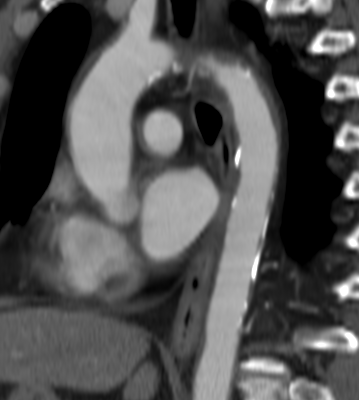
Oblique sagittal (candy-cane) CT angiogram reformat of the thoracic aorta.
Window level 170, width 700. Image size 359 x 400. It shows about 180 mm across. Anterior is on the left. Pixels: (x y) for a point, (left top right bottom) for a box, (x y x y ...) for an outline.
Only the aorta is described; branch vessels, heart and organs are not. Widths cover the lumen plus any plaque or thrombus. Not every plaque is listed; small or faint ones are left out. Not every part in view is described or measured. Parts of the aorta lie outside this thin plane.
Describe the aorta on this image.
Aorta from the ascending part to the arch outline (122 21 153 23 150 36 166 39 162 42 174 53 187 57 137 94 130 111 130 142 71 142 66 139 70 131 65 125 69 94 75 81 83 77 82 68 96 62 89 56 110 45): single lumen, without aneurysm or stenosis, greatest width here about 32 mm. Non-calcified plaque or thrombus: outline (89 63 94 65 74 97 68 111 69 116 66 117 69 94 75 82 83 77 84 69); (96 58); (120 29).
Aorta from the descending thoracic part to the diaphragm outline (210 55 249 63 270 93 280 128 276 177 232 368 232 399 191 399 192 368 236 177 233 159 238 132 228 98 212 77 214 70 191 67 205 66 203 56): not aneurysmal, dissected or narrowed, greatest width here about 22 mm. Patent lumen: outline (211 59 219 65 238 64 247 78 253 73 276 136 276 167 260 228 262 239 249 266 248 295 238 318 240 330 226 399 194 399 227 223 241 179 239 131 229 95 207 66). Non-calcified plaque or thrombus: (201 344); (222 60); (267 98). Wall calcification: (237 157); (245 305); (254 270).